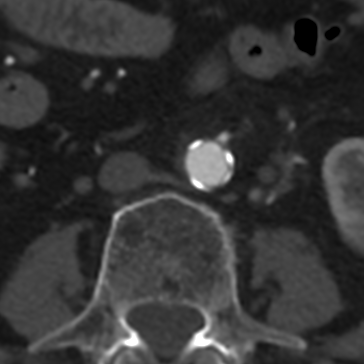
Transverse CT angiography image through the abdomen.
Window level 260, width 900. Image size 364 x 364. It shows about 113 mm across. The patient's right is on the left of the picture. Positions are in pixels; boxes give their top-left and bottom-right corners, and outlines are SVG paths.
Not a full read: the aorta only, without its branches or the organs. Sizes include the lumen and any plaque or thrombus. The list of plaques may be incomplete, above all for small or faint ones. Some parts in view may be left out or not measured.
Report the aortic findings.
Abdominal aorta x1=188 y1=140 x2=232 y2=189: not aneurysmal, dissected or narrowed, diameter about 15 mm. Wall calcification: (x=196, y=144), along the right anterior wall; (x=197, y=184), on the posterior side; (x=229, y=158), along the left anterior wall.